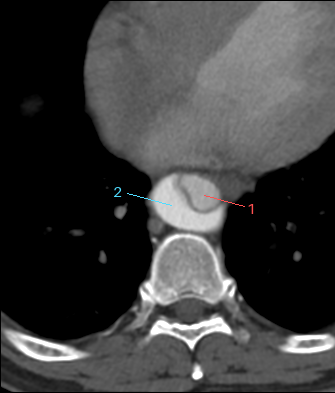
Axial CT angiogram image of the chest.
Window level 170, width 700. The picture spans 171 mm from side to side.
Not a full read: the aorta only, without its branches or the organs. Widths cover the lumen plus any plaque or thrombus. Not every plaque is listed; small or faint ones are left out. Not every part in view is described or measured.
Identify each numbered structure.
1. True lumen of the descending thoracic aorta.
2. False lumen of the descending thoracic aorta.
Dissection of the descending thoracic aorta.